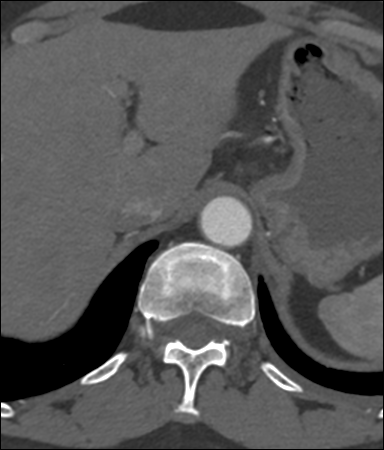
Transverse CT angiogram image through the aorta.
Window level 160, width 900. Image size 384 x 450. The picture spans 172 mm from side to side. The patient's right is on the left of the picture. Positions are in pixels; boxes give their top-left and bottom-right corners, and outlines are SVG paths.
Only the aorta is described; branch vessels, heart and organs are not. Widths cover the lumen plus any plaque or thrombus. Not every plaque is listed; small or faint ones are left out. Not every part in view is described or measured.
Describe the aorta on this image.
[{"segment": "aorta", "location": "outline M222 197L236 200L248 212L251 221L248 234L233 245L211 240L203 229L204 209L213 200Z", "finding": "no aneurysm, dissection or stenosis", "size": "about 22 mm across", "patent lumen": "about 340 HU"}]